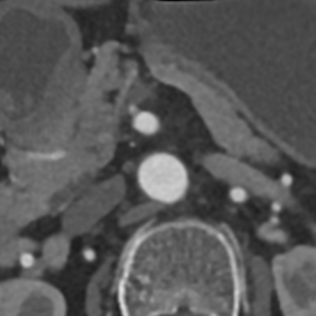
CT angiogram of the abdomen, axial slice.
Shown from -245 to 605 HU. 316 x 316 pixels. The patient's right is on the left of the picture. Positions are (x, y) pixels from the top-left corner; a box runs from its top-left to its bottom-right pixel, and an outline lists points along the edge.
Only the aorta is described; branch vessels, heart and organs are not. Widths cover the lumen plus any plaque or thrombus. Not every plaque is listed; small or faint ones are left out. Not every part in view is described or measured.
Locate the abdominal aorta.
(140, 153)-(187, 203).
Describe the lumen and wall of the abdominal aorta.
Contrast-filled lumen: near 390 HU.
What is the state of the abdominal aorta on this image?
No aneurysm, dissection or stenosis.